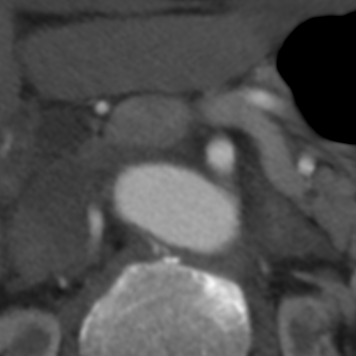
Axial CT angiography image of the abdomen.
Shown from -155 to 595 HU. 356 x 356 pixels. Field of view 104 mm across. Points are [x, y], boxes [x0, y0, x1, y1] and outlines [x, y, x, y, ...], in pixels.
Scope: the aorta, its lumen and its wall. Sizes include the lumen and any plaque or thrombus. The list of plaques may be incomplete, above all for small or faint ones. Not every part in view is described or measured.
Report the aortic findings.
[{"segment": "abdominal aorta", "location": "[115, 163, 238, 252]", "finding": "single lumen, without aneurysm or stenosis", "size": "short axis about 23 mm (oblique cut)", "patent lumen": "about 320 HU"}]